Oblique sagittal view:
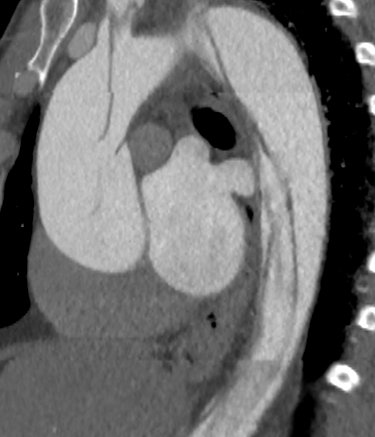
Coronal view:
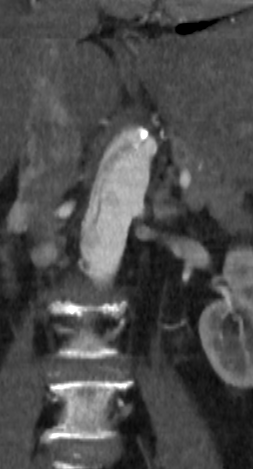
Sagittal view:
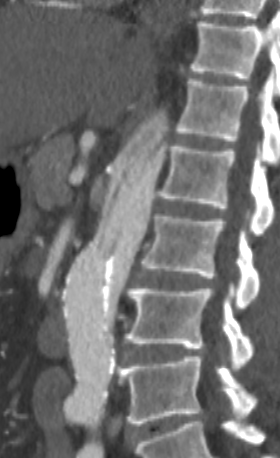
CT of the aorta, lengthwise reformats of the chest and abdomen.
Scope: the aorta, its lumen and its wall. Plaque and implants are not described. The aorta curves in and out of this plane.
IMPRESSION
This is an arterial-phase CT angiogram. Diagnosis for the scan as a whole: untreated aortic dissection.